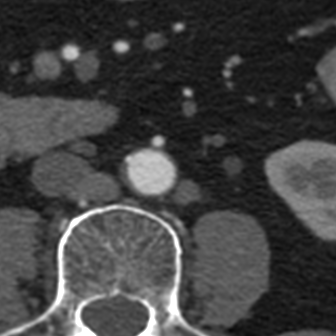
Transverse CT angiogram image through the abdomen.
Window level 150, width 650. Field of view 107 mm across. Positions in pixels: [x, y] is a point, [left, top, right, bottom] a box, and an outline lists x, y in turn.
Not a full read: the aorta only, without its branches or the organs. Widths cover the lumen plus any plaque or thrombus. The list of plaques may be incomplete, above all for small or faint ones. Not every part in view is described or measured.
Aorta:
Abdominal aorta outline [139, 153, 159, 153, 171, 165, 171, 181, 158, 192, 144, 192, 130, 178, 128, 160]: not aneurysmal, dissected or narrowed, measuring 15 by 12 mm.
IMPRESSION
No aneurysm, dissection or stenosis here.